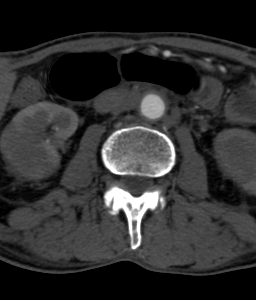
Axial CT angiography image of the abdomen.
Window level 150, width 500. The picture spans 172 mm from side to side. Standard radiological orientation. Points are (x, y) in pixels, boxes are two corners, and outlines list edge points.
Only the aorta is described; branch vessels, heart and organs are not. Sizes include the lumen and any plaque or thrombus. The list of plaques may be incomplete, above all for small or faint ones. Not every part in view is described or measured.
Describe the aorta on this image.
Abdominal aorta outline (148, 94) (157, 95) (164, 104) (163, 113) (159, 117) (149, 118) (141, 112) (141, 102): no aneurysm, dissection or stenosis, 17 x 16 mm. Patent lumen: near 230 HU.